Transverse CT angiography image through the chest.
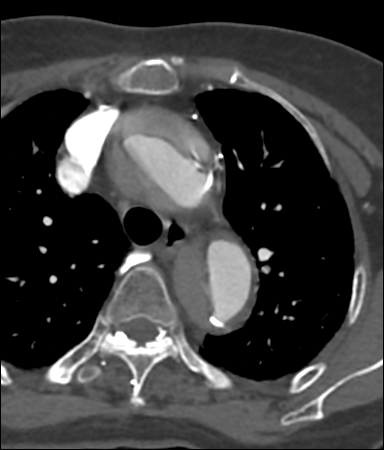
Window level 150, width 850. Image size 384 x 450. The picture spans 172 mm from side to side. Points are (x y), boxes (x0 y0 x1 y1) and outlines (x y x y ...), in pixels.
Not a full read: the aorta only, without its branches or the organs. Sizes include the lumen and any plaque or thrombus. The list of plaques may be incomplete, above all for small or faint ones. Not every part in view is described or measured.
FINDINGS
Ascending aorta outline (129 111 147 111 175 119 188 126 201 142 200 168 210 178 210 187 194 206 183 206 173 200 159 203 137 200 113 184 102 161 102 137 123 113): dissection, with two lumens, short axis about 39 mm (oblique cut). True lumen: outline (131 135 158 138 185 159 199 164 195 169 210 178 210 187 194 206 177 203 150 176 133 151 125 145 125 139), along the left posterior wall. False lumen: (126 171), on the right posterior side, near 120 HU.
Descending thoracic aorta outline (210 245 231 246 246 258 249 264 249 292 245 302 232 312 201 318 192 314 183 305 177 291 177 276 183 263 192 254): dissection, diameter about 33 mm. True lumen: outline (210 245 231 246 239 251 249 264 249 287 245 302 239 308 225 314 214 314 207 263), on the left side, near 330 HU. False lumen: (193 285), along the right wall, near 90 HU.
IMPRESSION
Dissection of the ascending aorta and descending thoracic aorta. Stanford type A dissection, since it involves the ascending aorta.